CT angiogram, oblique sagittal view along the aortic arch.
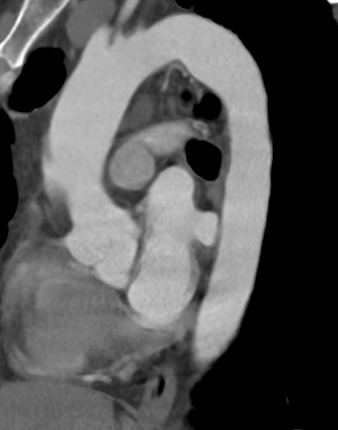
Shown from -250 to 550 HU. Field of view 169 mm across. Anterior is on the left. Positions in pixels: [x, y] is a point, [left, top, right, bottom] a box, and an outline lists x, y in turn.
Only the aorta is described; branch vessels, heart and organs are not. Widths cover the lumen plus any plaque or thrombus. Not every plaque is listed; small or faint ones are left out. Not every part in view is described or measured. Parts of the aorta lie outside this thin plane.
Findings:
Aorta from the ascending part to the descending thoracic part [43, 14, 270, 361]: no dissection or stenosis seen; the true width is hard to judge on this cut, up to about 32 mm wide on this picture.
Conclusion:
No dissection or stenosis here.